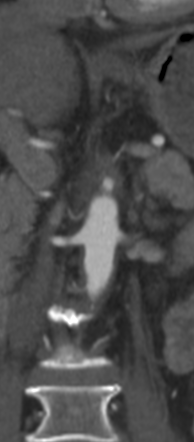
Coronal CT angiography reformat of the abdominal aorta.
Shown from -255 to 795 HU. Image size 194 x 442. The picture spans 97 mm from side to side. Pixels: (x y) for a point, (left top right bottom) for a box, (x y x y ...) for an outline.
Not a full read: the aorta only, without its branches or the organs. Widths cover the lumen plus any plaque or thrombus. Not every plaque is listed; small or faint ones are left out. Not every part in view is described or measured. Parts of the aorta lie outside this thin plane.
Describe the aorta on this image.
Abdominal aorta (79 196 121 310): not aneurysmal, dissected or narrowed, up to about 18 mm wide on this picture. Non-calcified wall material: outline (81 266 86 274 86 288 90 296 96 296 108 280 111 282 103 292 103 297 97 300 99 302 96 307 91 303 89 310 84 310 85 301 81 297 83 290 79 270).